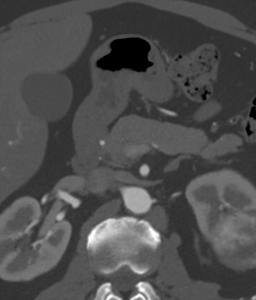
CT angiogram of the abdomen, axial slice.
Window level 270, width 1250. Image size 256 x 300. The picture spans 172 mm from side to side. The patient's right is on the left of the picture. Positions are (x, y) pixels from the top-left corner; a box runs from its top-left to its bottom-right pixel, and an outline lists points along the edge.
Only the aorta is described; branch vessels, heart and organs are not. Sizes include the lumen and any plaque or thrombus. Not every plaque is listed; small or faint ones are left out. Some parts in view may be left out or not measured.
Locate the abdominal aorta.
(124, 187)-(151, 213).
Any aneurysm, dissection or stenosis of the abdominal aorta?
No aneurysm, dissection or stenosis.
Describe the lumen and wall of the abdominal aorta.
Lumen: near 470 HU.
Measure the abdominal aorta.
Measuring 20 by 17 mm.